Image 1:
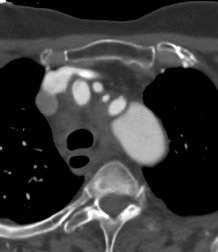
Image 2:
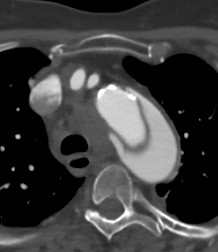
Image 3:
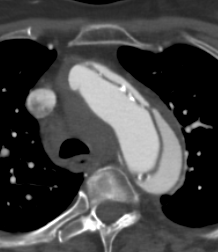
Axial CT series of the aorta from top to bottom.
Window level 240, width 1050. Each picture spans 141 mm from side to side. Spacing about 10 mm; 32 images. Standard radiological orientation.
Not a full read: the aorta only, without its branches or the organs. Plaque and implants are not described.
Images 1-3 pass through the aortic arch.
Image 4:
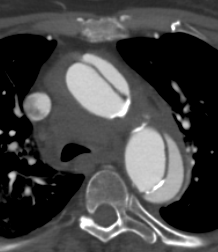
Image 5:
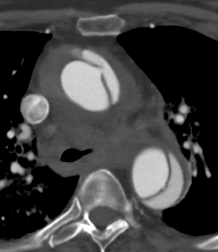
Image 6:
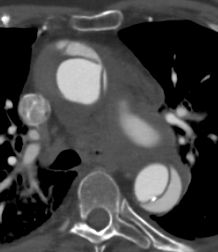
Images 4-6 pass through the ascending aorta and descending thoracic aorta.
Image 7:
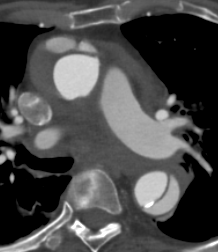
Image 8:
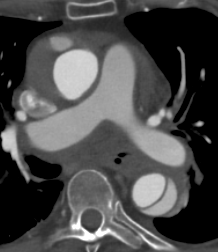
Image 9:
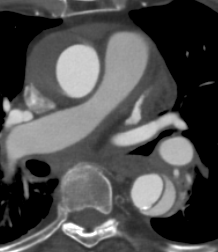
Images 7-9 pass through the ascending aorta and descending thoracic aorta.
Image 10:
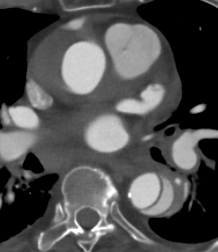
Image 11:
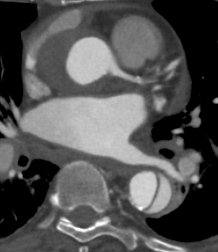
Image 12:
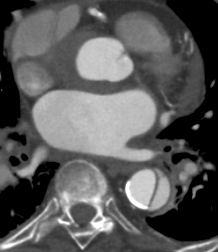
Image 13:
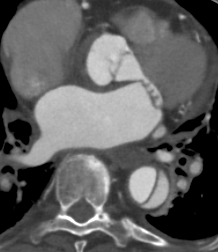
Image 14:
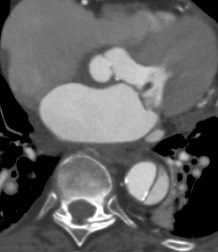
Images 10-14 pass through the ascending aorta and descending thoracic aorta.
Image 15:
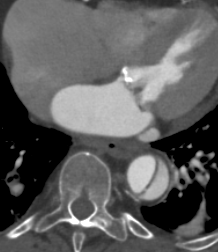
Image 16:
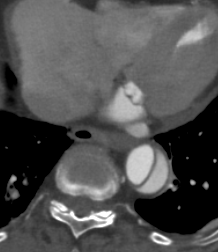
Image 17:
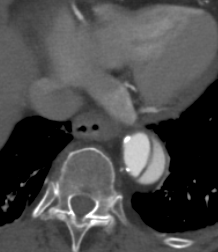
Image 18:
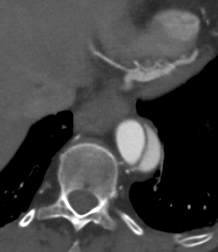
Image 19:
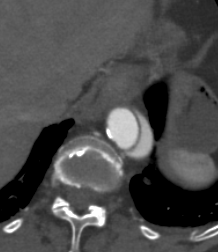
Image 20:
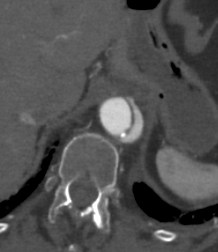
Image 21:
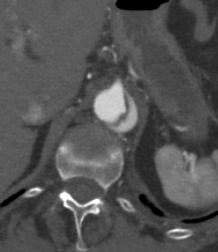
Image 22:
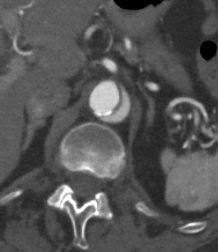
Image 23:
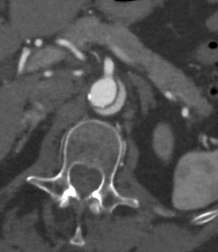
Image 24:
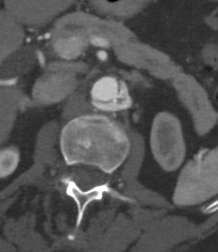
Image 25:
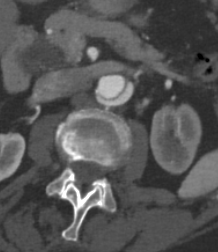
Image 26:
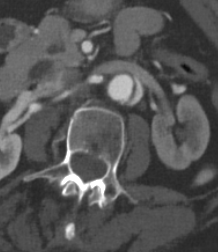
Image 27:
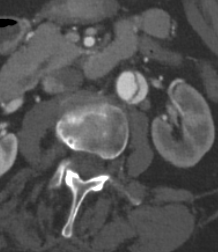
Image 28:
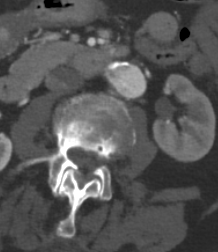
Images 25-28 pass through the abdominal aorta.
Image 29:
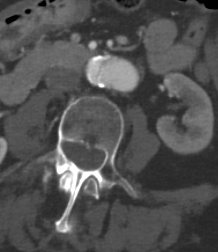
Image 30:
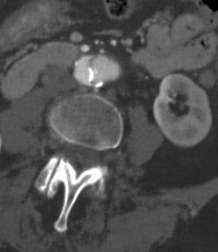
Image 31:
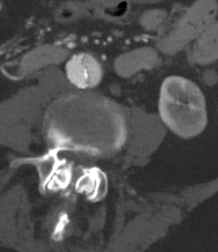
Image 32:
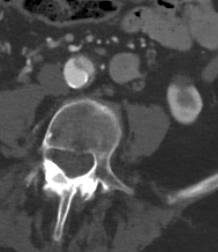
Images 29-32 pass through the abdominal aorta and aortic bifurcation.
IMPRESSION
Arterial phase. Taken as a whole, the scan shows an untreated aortic dissection.